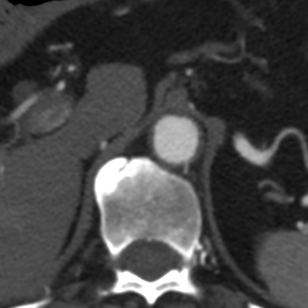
Axial CT angiogram image of the aorta.
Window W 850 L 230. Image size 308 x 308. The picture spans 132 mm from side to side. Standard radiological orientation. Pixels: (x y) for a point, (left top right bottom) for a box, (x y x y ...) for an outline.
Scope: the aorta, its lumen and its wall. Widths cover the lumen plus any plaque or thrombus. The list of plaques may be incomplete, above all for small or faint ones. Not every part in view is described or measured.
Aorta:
Aorta outline (167 115 184 115 200 126 203 147 192 163 167 166 151 155 148 147 149 130 159 118): not aneurysmal, dissected or narrowed, diameter about 23 mm. Patent lumen: (175 139), near 410 HU.
IMPRESSION
No aneurysm, dissection or stenosis here.